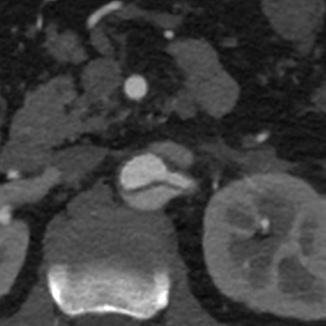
Transverse CT angiography image through the abdomen.
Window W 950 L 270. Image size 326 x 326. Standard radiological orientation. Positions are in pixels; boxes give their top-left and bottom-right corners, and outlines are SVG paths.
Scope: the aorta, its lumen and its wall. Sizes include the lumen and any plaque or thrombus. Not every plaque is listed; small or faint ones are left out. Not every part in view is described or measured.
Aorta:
Abdominal aorta outline M139 155L160 157L169 171L186 179V185L157 207L132 204L120 183V174L122 167Z: dissected, with a true and a false lumen. True lumen: (x=142, y=170), on the anterior side, about 400 HU. False lumen: (x=151, y=198), on the posterior side, near 270 HU.
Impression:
Dissection of the abdominal aorta.